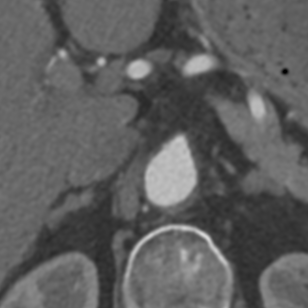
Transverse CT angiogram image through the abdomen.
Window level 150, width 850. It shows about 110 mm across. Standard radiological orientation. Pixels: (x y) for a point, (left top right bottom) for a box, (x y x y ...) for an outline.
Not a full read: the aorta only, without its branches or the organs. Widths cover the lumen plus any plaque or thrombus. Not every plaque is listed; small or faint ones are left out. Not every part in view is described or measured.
Aorta:
Abdominal aorta (146 145 196 212): no aneurysm, dissection or stenosis, about 18 mm wide, cut at a slant. Non-calcified wall material: outline (192 189 196 191 194 200 184 210 168 212 164 209 166 205 182 200), along the posterior wall.
Impression:
No aneurysm, dissection or stenosis here. Atherosclerosis, with non-calcified plaque or thrombus.